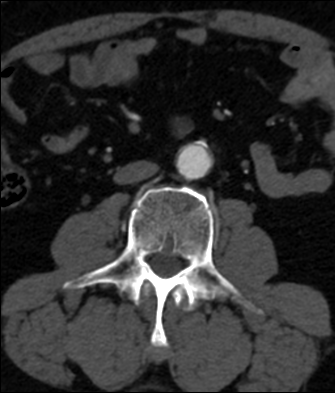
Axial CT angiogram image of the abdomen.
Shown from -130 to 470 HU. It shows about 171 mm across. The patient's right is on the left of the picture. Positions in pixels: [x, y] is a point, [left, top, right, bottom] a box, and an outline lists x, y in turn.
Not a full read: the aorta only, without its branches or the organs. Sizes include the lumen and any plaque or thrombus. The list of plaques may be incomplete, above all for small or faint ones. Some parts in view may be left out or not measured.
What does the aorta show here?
Abdominal aorta: [173, 140, 214, 177]
- finding: no aneurysm, dissection or stenosis
- size: 22 x 19 mm
- lumen: [193, 162], about 280 HU
- non-calcified wall material: outline [188, 140, 191, 141, 189, 146, 178, 155, 175, 165, 173, 152], on the right anterior side; outline [207, 147, 214, 153, 214, 166, 206, 175, 205, 173, 211, 165, 205, 150], on the left side